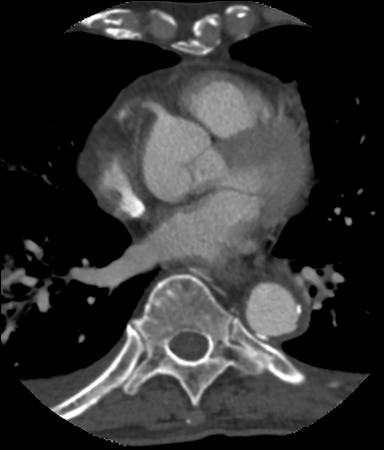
CT angiogram of the chest, axial slice.
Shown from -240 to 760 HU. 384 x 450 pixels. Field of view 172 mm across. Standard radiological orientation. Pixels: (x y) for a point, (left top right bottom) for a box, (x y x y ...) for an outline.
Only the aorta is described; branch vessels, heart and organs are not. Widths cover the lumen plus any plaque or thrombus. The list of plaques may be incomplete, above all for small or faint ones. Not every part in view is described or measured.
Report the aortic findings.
Descending thoracic aorta outline (269 279 289 281 305 299 305 323 287 338 258 339 251 331 246 317 246 299 259 284): not aneurysmal, dissected or narrowed, measuring 28 by 27 mm. Lumen: (271 310), about 380 HU. Non-calcified wall material: outline (274 279 284 279 293 284 305 299 306 306 303 306 299 299 293 299 285 288 274 282), along the left anterior wall; (301 321), on the left posterior side. Calcified plaque: (263 337), along the right posterior wall; (298 309), along the left wall.